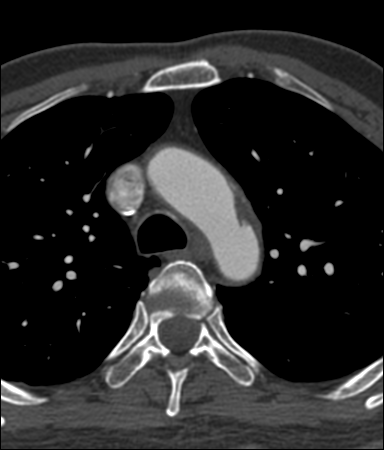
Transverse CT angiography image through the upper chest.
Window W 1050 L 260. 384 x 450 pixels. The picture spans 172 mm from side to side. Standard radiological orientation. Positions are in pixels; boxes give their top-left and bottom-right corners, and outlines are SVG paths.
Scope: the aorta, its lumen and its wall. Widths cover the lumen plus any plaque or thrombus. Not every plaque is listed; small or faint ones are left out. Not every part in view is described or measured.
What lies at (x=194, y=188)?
Patent lumen of the aortic arch.
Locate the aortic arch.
Outline M165 149L191 153L231 181L249 217V226L257 242L255 268L245 278L228 276L221 269L207 236L156 189L149 176V165L150 161Z.
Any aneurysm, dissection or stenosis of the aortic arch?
Not aneurysmal, dissected or narrowed.
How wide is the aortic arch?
Seen along its length, about 25 mm in width.
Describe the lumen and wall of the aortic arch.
Patent lumen: near 420 HU. Non-calcified wall material: outline M234 195L239 197L249 217V224H239L234 209Z, near 40 HU.